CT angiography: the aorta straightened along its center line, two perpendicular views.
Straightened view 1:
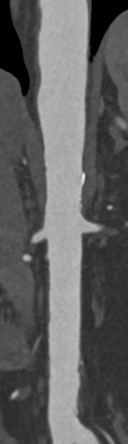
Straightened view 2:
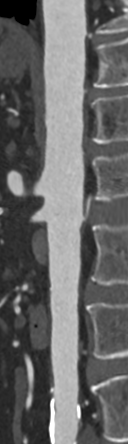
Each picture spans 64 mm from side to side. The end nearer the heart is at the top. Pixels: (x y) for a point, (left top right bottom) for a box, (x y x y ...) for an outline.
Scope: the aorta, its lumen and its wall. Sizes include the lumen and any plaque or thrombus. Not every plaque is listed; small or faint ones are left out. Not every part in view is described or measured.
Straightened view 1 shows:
Aorta from the descending thoracic part to the abdominal part: (36 0 94 443)
- finding: single lumen, without aneurysm or stenosis
- size: greatest width here about 24 mm
- calcified plaque: (83 176)
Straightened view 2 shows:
Aorta from the descending thoracic part to the abdominal part: (39 0 86 443)
- finding: single lumen, without aneurysm or stenosis
- size: up to about 22 mm wide on this picture
- calcified plaque: (51 429); (79 413)
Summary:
No aneurysm, dissection or stenosis here. Atherosclerosis, with aortic wall calcification.